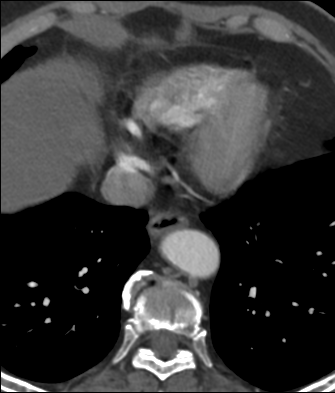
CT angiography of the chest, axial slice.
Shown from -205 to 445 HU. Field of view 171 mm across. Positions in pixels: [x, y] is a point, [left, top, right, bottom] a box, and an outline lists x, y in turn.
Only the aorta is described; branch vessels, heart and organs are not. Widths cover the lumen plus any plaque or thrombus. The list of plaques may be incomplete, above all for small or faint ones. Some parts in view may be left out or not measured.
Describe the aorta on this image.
Descending thoracic aorta outline [177, 231, 202, 233, 214, 244, 218, 253, 218, 261, 213, 271, 207, 275, 191, 275, 166, 257, 162, 251, 162, 242, 171, 233]: not aneurysmal, dissected or narrowed, short axis about 21 mm (oblique cut).